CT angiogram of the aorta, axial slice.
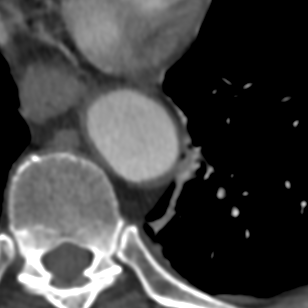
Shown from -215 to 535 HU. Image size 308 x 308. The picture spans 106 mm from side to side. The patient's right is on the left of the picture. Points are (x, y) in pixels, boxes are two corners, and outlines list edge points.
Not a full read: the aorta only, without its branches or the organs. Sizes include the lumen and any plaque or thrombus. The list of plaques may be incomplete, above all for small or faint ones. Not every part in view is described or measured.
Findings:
Aorta (85, 89)-(176, 179): single lumen, without aneurysm or stenosis, about 27 mm wide, cut at a slant.
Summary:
No aneurysm, dissection or stenosis here.